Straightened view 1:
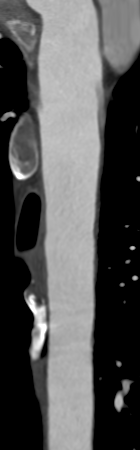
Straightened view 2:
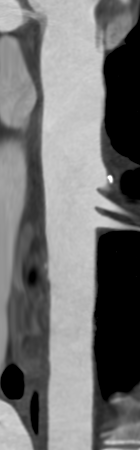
Straightened (curved planar) CT angiography reformats of the aorta in two planes at right angles.
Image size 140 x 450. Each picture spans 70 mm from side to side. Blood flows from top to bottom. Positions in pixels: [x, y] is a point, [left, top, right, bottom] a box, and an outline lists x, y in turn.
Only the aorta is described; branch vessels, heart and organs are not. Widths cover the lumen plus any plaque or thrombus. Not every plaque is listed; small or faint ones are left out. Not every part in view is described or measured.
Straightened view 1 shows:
Aorta from the ascending part to the descending thoracic part: [27, 0, 104, 449]
- finding: not aneurysmal, dissected or narrowed
- size: greatest width here about 32 mm
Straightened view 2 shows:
Aorta from the ascending part to the descending thoracic part: [28, 0, 114, 449]
- finding: not aneurysmal, dissected or narrowed
- size: up to about 32 mm wide on this picture
- calcified plaque: [110, 178]
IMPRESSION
No aneurysm, dissection or stenosis here. Atherosclerosis, with calcified plaque.